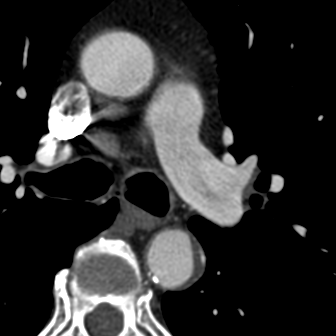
Axial CT angiogram image of the chest.
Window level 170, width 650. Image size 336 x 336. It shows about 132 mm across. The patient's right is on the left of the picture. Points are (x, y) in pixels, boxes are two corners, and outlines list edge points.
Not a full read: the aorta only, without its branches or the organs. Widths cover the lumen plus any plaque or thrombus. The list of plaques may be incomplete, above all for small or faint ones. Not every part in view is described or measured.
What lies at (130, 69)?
Contrast-filled lumen of the ascending aorta.
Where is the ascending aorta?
(83, 33)-(153, 95).
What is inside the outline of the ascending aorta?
Contrast-filled lumen: about 290 HU.
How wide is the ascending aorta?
Measuring 29 by 25 mm.
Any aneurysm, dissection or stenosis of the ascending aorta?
No aneurysm, dissection or stenosis.
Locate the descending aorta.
(147, 231)-(204, 286).
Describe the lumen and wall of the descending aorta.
Contrast-filled lumen: (171, 257). Non-calcified wall material: (196, 269), on the left side. Calcified plaque: (155, 279), on the right posterior side.
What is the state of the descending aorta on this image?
Not aneurysmal, dissected or narrowed.
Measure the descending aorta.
Diameter about 22 mm.